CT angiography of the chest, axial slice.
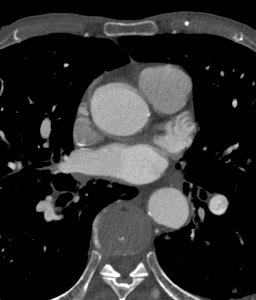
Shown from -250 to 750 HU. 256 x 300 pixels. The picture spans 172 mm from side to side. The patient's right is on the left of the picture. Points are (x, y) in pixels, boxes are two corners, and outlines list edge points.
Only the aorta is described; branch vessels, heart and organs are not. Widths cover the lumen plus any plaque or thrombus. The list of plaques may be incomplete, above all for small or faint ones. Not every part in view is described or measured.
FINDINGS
Descending thoracic aorta (147, 188)-(188, 228): no aneurysm, dissection or stenosis, measuring 29 by 28 mm. Patent lumen: near 420 HU. Wall calcification: (149, 213), on the right side.
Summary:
No aneurysm, dissection or stenosis here. Aortic wall calcification.